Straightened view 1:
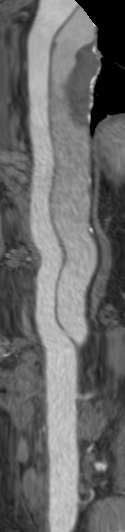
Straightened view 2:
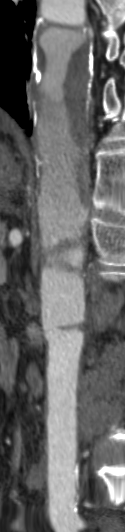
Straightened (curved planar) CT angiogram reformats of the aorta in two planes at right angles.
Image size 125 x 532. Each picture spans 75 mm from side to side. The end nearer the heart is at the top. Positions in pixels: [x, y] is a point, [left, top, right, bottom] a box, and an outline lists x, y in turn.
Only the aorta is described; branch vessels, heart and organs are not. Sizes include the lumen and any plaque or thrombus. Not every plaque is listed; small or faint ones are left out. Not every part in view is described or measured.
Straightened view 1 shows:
Aorta from the descending thoracic part to the abdominal part [28, 0, 99, 361]: dissection, greatest width here about 41 mm. True lumen: [49, 18], near 240 HU. False lumen: [71, 204], about 180 HU. Non-calcified plaque or thrombus: outline [89, 43, 94, 45, 90, 50, 95, 58, 96, 68, 87, 90, 90, 98, 86, 128, 75, 125, 68, 115, 69, 107, 64, 100, 63, 86, 78, 61, 76, 52].
Abdominal aorta [45, 352, 79, 531]: single lumen, without aneurysm or stenosis, up to about 19 mm wide on this picture.
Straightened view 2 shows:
Aorta from the descending thoracic part to the abdominal part [32, 0, 93, 359]: dissection, greatest width here about 36 mm. True lumen: [65, 344]; [67, 11]. False lumen: [59, 221], about 170 HU. Non-calcified plaque or thrombus: [41, 60]; [76, 86]. Calcified plaque: [38, 76]; [91, 58].
Abdominal aorta [46, 353, 84, 531]: single lumen, without aneurysm or stenosis, greatest width here about 19 mm. Calcified plaque: [75, 509].
IMPRESSION
Dissection of the descending aorta and abdominal aorta. Calcified plaque.